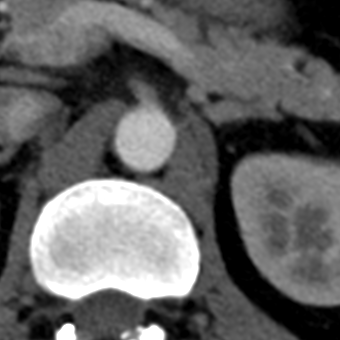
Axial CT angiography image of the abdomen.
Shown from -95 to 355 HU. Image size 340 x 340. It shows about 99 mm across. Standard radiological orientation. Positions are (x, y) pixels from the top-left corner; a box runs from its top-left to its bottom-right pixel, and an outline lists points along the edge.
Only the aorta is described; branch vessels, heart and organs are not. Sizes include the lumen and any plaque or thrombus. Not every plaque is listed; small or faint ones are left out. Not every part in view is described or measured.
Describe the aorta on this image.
Abdominal aorta (117, 112)-(174, 168): unremarkable, 17 x 17 mm.